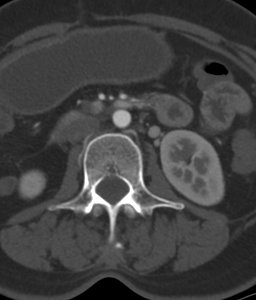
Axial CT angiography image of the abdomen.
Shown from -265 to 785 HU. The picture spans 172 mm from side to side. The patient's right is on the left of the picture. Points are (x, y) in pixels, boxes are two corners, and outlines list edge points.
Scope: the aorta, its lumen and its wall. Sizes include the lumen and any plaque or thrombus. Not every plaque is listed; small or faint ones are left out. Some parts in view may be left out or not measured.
Aorta:
Abdominal aorta (115, 111)-(129, 125): normal, measuring 10 by 10 mm.
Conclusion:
Normal aorta here.